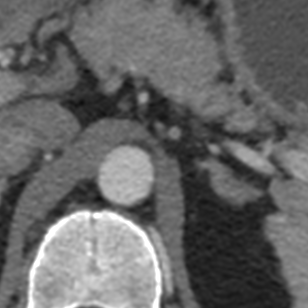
Axial CT angiography image of the aorta.
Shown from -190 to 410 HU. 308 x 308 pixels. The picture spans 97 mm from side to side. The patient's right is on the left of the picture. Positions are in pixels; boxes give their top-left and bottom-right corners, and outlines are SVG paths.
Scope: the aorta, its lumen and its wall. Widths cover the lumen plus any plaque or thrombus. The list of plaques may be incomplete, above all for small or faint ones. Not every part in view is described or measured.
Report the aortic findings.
Aorta outline M118 149L142 151L150 164L146 192L133 201L111 199L100 185V169Z: unremarkable, 18 x 16 mm. Lumen: about 230 HU.